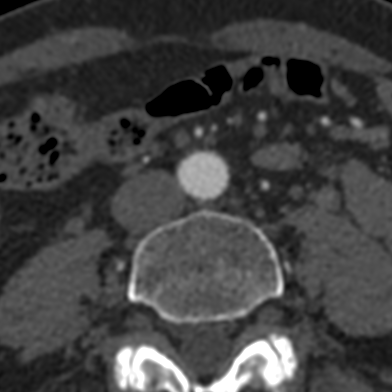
Transverse CT angiogram image through the abdomen.
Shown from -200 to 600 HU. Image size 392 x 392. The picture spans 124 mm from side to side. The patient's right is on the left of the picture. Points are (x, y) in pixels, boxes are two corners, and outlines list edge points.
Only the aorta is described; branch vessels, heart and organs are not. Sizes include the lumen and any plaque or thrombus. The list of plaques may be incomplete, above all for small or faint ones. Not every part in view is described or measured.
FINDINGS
Abdominal aorta (180, 153)-(226, 197): not aneurysmal, dissected or narrowed, 15 x 14 mm.
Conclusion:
No aneurysm, dissection or stenosis here.